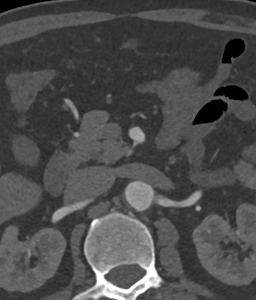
CT angiogram of the abdomen, axial slice.
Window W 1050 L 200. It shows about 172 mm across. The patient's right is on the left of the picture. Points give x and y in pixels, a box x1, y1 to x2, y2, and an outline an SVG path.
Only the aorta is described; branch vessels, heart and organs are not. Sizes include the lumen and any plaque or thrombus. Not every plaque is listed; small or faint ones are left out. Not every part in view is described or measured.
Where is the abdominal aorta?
x1=125 y1=181 x2=154 y2=210.
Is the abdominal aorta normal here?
Not aneurysmal, dissected or narrowed.
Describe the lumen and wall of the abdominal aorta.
Contrast-filled lumen: near 270 HU.
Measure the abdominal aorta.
About 20 mm across.